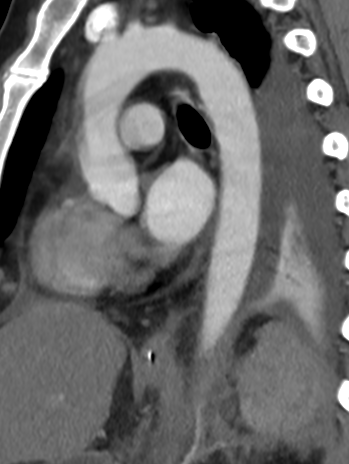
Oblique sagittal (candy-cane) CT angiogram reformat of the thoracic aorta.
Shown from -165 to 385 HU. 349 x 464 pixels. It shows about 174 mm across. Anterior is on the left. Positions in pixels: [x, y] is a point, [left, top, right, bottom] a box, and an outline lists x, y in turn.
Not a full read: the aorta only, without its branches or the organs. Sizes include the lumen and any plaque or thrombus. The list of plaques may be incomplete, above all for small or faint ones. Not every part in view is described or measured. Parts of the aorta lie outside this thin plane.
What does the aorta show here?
Aorta from the ascending part to the descending thoracic part outline [114, 24, 116, 34, 130, 24, 170, 24, 211, 42, 239, 72, 252, 105, 259, 143, 257, 233, 236, 307, 206, 349, 224, 171, 215, 124, 197, 82, 178, 68, 145, 73, 115, 117, 126, 163, 80, 161, 87, 67, 97, 38]: normal, up to about 26 mm wide on this picture.